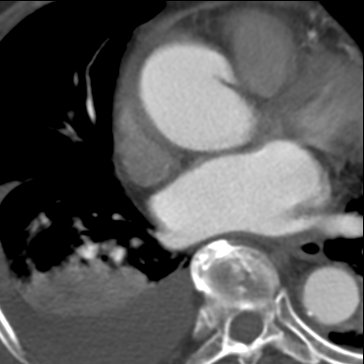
Axial CT angiogram image of the chest.
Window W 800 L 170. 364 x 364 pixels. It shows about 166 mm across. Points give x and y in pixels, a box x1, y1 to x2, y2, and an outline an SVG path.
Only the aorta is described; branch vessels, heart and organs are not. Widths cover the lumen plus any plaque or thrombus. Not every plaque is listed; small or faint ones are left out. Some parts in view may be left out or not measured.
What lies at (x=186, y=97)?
Lumen of the ascending aorta.
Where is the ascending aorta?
x1=122 y1=29 x2=253 y2=150.
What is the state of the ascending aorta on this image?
Aneurysm.
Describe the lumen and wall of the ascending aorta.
Lumen: outline M173 44L202 46L215 51L225 59L231 71L232 81L223 78L219 81L234 91L250 109L253 118L248 137L242 143L223 149H191L172 142L154 124L145 110L140 95L142 69L159 48Z. Non-calcified plaque or thrombus: outline M169 29L188 32L203 41V45L173 43L159 47L141 69L138 94L153 124L175 144V147L158 143L145 130L127 101L122 83L123 68L141 41L154 32Z, on the right anterior side.
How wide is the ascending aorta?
About 48 mm wide, cut at a slant.
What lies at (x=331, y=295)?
Lumen of the descending aorta.
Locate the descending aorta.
x1=304 y1=269 x2=357 y2=322.
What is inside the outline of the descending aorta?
Lumen: near 330 HU. Calcified plaque: (x=310, y=313), along the right posterior wall.
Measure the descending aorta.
About 25 mm across.
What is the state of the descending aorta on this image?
No aneurysm, dissection or stenosis.